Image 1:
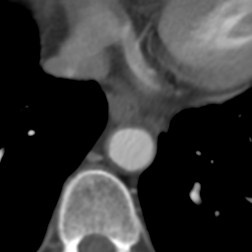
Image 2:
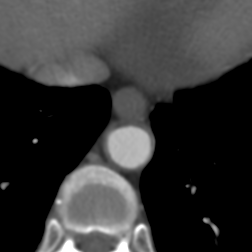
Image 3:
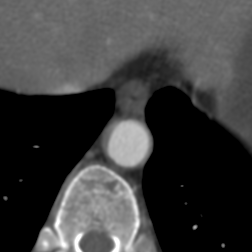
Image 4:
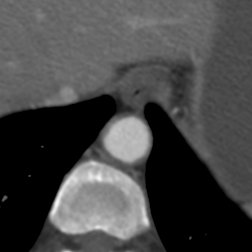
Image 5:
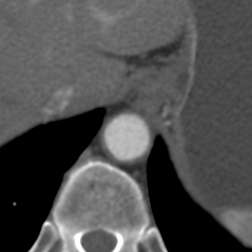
Axial CT angiogram series of the aorta from top to bottom.
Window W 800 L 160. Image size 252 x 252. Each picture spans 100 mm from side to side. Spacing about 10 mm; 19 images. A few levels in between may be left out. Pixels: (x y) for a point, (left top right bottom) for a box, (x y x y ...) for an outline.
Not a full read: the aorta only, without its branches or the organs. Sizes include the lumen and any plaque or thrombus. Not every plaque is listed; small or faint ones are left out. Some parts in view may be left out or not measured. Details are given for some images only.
Image 4. Descending thoracic aorta (102 114 152 162): not aneurysmal, dissected or narrowed, about 20 mm across. Contrast-filled lumen: (128 139).
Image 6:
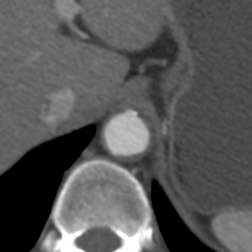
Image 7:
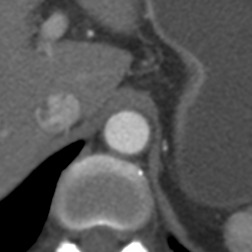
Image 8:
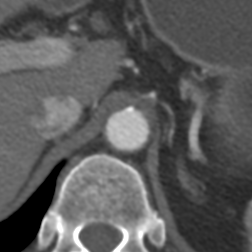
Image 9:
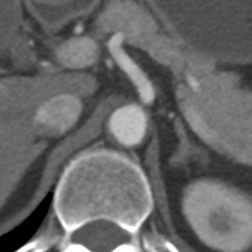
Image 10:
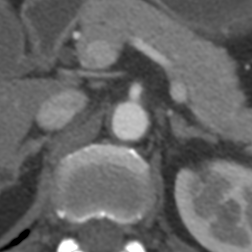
Image 10. Aorta (112 101 147 139): not aneurysmal, dissected or narrowed, diameter about 15 mm.
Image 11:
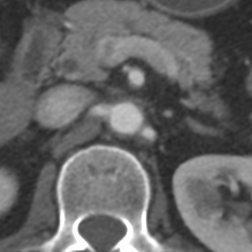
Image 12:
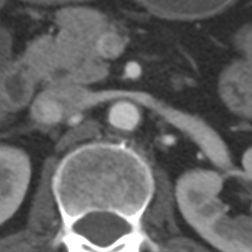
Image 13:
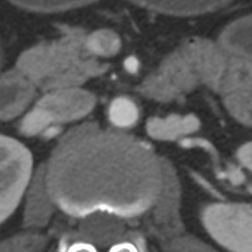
Image 13. Abdominal aorta (109 97 137 127): not aneurysmal, dissected or narrowed, about 12 mm across.
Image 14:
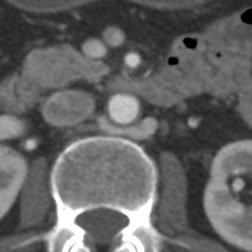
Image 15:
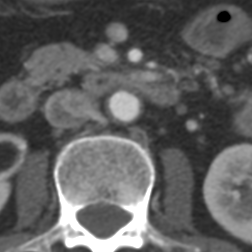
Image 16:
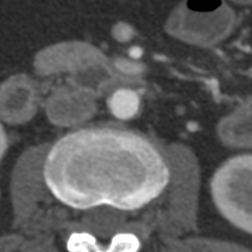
Image 14. Abdominal aorta (109 94 137 122): not aneurysmal, dissected or narrowed, measuring 12 by 12 mm.
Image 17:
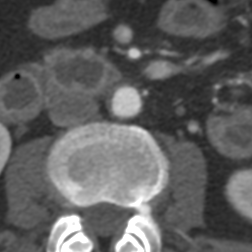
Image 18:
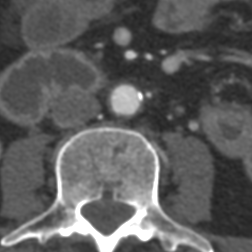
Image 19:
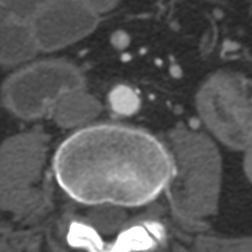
Image 17. Abdominal aorta (112 87 140 117): single lumen, without aneurysm or stenosis, measuring 12 by 12 mm.
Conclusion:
No aneurysm, dissection or stenosis on these images. Atherosclerosis, with calcified plaque and non-calcified plaque or thrombus.